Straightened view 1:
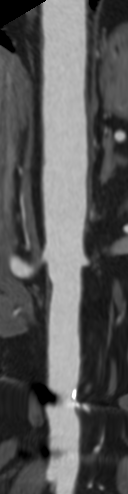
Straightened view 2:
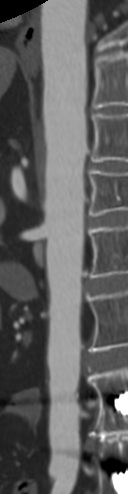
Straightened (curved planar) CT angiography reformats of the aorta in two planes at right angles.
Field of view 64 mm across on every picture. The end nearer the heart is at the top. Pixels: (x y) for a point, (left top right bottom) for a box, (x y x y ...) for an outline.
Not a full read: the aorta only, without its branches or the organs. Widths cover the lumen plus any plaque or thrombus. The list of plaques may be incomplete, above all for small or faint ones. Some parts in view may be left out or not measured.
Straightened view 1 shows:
Aorta from the descending thoracic part to the abdominal part: (40 0 87 493)
- finding: no aneurysm, dissection or stenosis
- size: up to about 22 mm wide on this picture
- non-calcified plaque or thrombus: outline (48 279 52 283 49 301 46 300 45 294), near 30 HU
- calcified plaque: (72 404); (74 394)
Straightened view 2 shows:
Aorta from the descending thoracic part to the abdominal part: (40 0 91 493)
- finding: no aneurysm, dissection or stenosis
- size: up to about 23 mm wide on this picture
- non-calcified plaque or thrombus: (88 35)
Summary:
No aneurysm, dissection or stenosis here. Atherosclerosis, with calcified plaque and non-calcified plaque or thrombus.